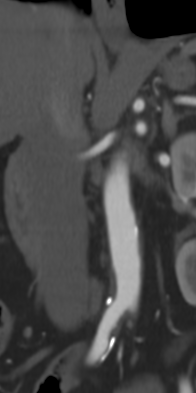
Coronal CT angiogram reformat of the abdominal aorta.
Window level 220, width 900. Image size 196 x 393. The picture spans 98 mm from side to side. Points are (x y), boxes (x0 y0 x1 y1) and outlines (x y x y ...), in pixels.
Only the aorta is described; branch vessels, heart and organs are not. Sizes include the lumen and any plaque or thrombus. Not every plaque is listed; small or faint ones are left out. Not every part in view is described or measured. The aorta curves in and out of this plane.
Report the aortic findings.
Abdominal aorta: outline (116 162 124 162 127 168 128 198 138 231 139 291 134 308 125 309 120 315 123 321 115 341 98 349 93 343 108 308 105 300 113 294 104 190)
- finding: no aneurysm, dissection or stenosis
- size: up to about 14 mm wide on this picture
- non-calcified wall material: (114 288); (114 332)
- wall calcification: (109 301); (112 341)